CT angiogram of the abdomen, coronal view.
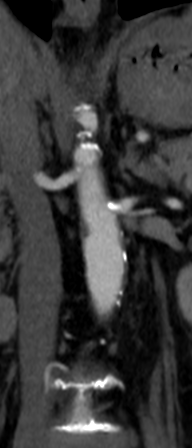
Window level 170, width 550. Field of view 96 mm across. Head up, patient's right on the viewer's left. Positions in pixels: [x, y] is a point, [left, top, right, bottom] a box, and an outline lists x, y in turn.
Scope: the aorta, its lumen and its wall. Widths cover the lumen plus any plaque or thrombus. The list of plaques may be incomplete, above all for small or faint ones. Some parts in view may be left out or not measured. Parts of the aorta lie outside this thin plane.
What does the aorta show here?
Abdominal aorta outline [77, 158, 93, 158, 101, 202, 118, 202, 121, 207, 113, 213, 113, 220, 122, 231, 119, 235, 127, 258, 122, 262, 119, 279, 119, 304, 109, 307, 98, 307, 90, 287, 87, 257, 81, 250, 79, 223, 86, 217, 82, 205, 82, 178, 74, 177, 79, 164]: single lumen, without aneurysm or stenosis, greatest width here about 20 mm. Non-calcified wall material: outline [82, 219, 88, 223, 89, 227, 89, 235, 85, 243, 79, 235, 79, 223], near 50 HU. Calcified plaque: [110, 205]; [124, 256].